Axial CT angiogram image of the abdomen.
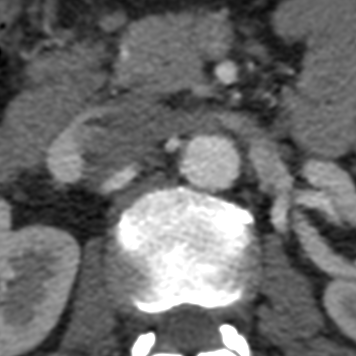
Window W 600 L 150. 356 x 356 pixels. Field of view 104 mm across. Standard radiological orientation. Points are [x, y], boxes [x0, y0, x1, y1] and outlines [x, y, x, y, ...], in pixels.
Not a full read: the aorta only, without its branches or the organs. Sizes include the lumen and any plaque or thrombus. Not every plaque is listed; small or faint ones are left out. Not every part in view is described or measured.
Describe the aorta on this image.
Abdominal aorta: [182, 136, 238, 188]
- finding: not aneurysmal, dissected or narrowed
- size: 17 x 15 mm